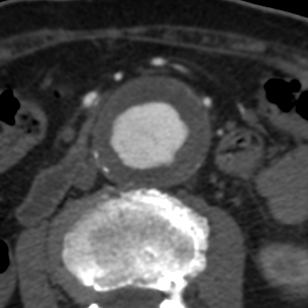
CT angiography of the abdomen, axial slice.
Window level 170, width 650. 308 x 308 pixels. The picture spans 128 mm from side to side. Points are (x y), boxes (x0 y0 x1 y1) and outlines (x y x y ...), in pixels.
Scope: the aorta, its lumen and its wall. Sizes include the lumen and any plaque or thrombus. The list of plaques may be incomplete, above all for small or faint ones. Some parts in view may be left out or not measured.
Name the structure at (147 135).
Lumen of the abdominal aorta.
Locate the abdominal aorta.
Outline (146 74 170 75 185 82 201 98 209 119 208 142 195 165 180 178 156 187 133 186 109 175 96 157 94 142 94 124 102 103 125 82).
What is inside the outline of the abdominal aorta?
Lumen: outline (149 103 169 105 184 123 187 134 174 151 170 162 160 162 143 168 127 165 110 142 115 121 127 109). Non-calcified plaque or thrombus: (164 90), nearly circumferential, about 30 HU.
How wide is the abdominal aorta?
50 x 46 mm.
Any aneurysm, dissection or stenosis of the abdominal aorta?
Aneurysm.